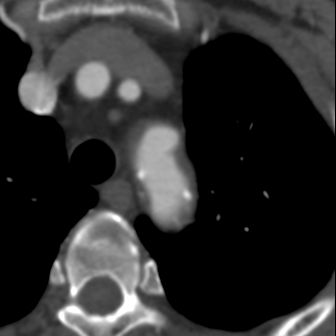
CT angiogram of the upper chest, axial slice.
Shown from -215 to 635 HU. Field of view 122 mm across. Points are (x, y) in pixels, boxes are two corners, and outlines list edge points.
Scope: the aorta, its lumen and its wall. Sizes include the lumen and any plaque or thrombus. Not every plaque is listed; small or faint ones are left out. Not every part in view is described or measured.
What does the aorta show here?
Aortic arch (136, 127)-(191, 217): no aneurysm, dissection or stenosis, only partly in this plane. Calcified plaque: (141, 174); (186, 194).